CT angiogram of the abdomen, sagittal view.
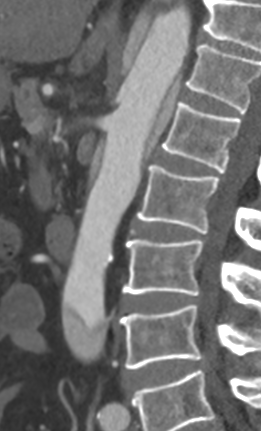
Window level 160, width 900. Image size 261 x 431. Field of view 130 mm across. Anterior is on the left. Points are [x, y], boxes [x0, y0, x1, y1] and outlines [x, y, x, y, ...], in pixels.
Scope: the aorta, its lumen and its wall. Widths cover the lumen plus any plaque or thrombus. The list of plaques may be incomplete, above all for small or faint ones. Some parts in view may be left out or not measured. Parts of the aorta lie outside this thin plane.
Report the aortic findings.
Aorta from the descending thoracic part to the abdominal part outline [155, 0, 185, 0, 189, 43, 173, 109, 142, 161, 134, 195, 113, 232, 103, 273, 100, 349, 83, 357, 65, 333, 65, 283, 92, 187, 93, 160, 127, 76, 128, 34]: dissected, with a true and a false lumen, up to about 29 mm wide on this picture. True lumen: outline [181, 6, 188, 16, 188, 46, 181, 52, 182, 64, 147, 130, 134, 195, 116, 224, 111, 249, 99, 261, 104, 268, 104, 320, 85, 332, 81, 317, 63, 307, 64, 288, 89, 193, 103, 160, 109, 116, 119, 107, 120, 88, 135, 67, 156, 16], near 340 HU. False lumen: outline [65, 311, 70, 312, 80, 321, 80, 326, 89, 337, 92, 338, 95, 333, 103, 333, 100, 349, 93, 357, 78, 355, 71, 347, 65, 333]; outline [142, 11, 148, 13, 146, 21, 149, 25, 143, 30, 146, 35, 137, 45, 136, 50, 132, 52, 133, 66, 125, 67, 124, 53, 128, 52, 126, 49, 130, 33]; outline [176, 80, 179, 81, 179, 85, 174, 97, 173, 109, 161, 132, 157, 135, 154, 145, 148, 149, 147, 146, 152, 141, 151, 136, 155, 134, 154, 129, 157, 127, 156, 119, 162, 114, 164, 104, 169, 99, 167, 97, 170, 90, 174, 88, 173, 83]. Non-calcified plaque or thrombus: [164, 6], about 70 HU. Wall calcification: [110, 258].